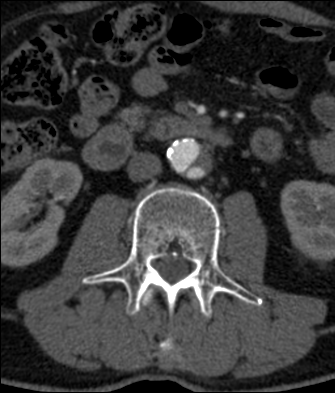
Axial CT angiography image of the abdomen.
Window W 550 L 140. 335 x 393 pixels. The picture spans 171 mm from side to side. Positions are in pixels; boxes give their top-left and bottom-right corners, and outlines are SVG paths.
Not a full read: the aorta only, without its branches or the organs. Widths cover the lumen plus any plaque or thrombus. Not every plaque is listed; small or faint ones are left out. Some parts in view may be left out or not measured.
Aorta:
Abdominal aorta x1=168 y1=138 x2=210 y2=177: dissected, with a true and a false lumen, measuring 23 by 18 mm. True lumen: outline M191 141L198 145V154L183 171H177L173 165L176 160L174 159L176 150L181 144H188Z, near 260 HU. False lumen: outline M191 168H200L203 173L201 176L190 177L187 172Z, on the posterior side, about 220 HU. Non-calcified plaque or thrombus: outline M200 148L210 157V165L206 171L200 167L189 166L199 154Z, on the left side. Calcified plaque: (x=169, y=151), along the right anterior wall.
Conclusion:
Dissection of the abdominal aorta. Calcified plaque.